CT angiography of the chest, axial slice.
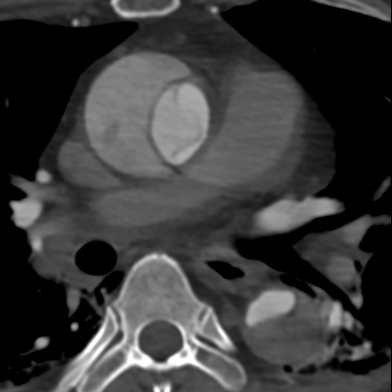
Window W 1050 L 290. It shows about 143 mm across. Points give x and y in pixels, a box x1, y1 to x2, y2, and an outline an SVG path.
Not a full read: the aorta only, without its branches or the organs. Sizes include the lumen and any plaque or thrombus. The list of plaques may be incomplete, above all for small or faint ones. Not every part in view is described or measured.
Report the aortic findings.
Ascending aorta outline M126 57H151L167 66L180 64L186 70L187 80L204 95L208 107L206 138L181 164H172L163 171L116 166L102 158L91 145L86 127L89 94L102 74Z: dissection, measuring 45 by 42 mm. True lumen: (x=180, y=121), on the left side. False lumen: (x=126, y=91), on the right anterior side, about 290 HU.
Descending thoracic aorta outline M270 289L290 291L299 304L316 314L323 334V343L316 354L304 360H273L258 350L253 329L247 323V310L253 300Z: dissection, measuring 30 by 24 mm. True lumen: outline M270 289L289 291L294 296V304L283 315L249 325V305Z, along the right anterior wall. False lumen: outline M301 306L310 308L318 318L323 334L319 351L304 360H273L264 356L257 344L288 311Z, on the left posterior side, near 70 HU.
The ascending aorta is involved: Stanford type A.